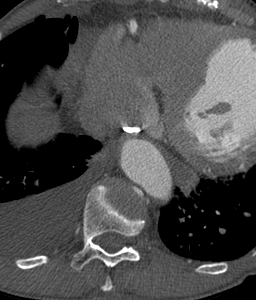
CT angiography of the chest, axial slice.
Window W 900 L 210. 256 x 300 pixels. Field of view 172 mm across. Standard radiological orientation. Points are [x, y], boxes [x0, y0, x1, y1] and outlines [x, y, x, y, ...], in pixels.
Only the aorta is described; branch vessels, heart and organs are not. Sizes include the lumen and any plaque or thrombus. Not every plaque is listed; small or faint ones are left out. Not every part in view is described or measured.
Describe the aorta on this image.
Descending aorta: outline [127, 139, 146, 140, 160, 152, 168, 167, 171, 179, 169, 194, 165, 198, 158, 198, 149, 194, 124, 172, 121, 166, 121, 149, 123, 143]
- finding: single lumen, without aneurysm or stenosis
- size: seen along its length, about 27 mm in width